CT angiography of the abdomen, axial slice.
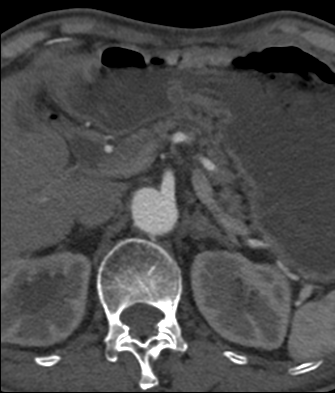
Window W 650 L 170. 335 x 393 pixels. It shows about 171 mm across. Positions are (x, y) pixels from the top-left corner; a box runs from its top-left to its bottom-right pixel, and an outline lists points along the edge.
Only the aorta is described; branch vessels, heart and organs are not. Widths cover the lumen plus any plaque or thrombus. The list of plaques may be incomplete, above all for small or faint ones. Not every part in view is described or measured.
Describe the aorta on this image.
Abdominal aorta: (132, 189)-(176, 232)
- finding: no aneurysm, dissection or stenosis
- size: measuring 24 by 22 mm